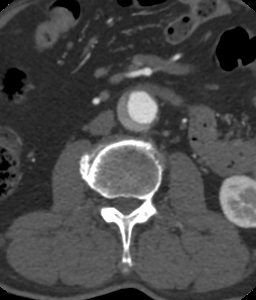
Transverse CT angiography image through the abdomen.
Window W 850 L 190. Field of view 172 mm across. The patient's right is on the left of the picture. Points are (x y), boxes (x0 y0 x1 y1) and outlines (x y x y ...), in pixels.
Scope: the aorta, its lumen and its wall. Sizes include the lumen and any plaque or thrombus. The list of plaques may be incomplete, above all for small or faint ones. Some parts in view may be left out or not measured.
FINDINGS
Abdominal aorta (119 91 157 129): dissected, with a true and a false lumen, 27 x 25 mm. True lumen: outline (133 91 146 92 157 105 155 117 146 128 140 129 126 119 129 117 126 110 126 104 129 94), about 450 HU. False lumen: (124 121), on the right posterior side, near 220 HU.
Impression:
Dissection of the abdominal aorta.